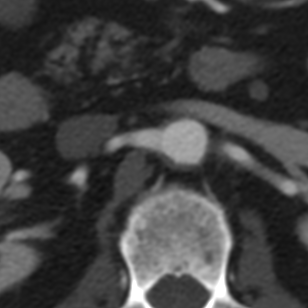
CT angiography of the abdomen, axial slice.
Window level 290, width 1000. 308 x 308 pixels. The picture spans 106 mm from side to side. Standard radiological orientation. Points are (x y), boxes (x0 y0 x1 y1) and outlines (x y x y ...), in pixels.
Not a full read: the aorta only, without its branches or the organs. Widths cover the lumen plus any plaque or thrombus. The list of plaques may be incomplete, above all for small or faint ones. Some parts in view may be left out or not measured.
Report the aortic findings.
Abdominal aorta: outline (178 122 197 122 203 130 205 144 195 160 175 160 159 146 159 137)
- finding: not aneurysmal, dissected or narrowed
- size: 16 x 13 mm